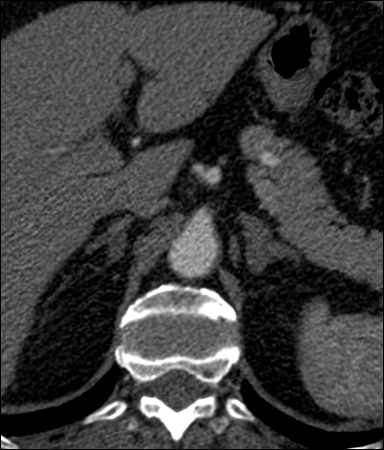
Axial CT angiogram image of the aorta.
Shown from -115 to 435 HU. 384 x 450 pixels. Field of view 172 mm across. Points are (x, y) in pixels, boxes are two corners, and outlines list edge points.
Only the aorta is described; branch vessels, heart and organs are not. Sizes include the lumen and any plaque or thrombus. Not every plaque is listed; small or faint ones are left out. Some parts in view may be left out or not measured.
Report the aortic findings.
Aorta: (171, 231)-(215, 275)
- finding: single lumen, without aneurysm or stenosis
- size: 22 x 18 mm